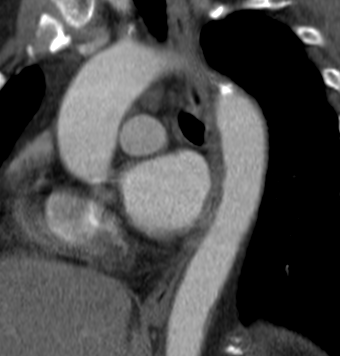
Oblique sagittal (candy-cane) CT angiogram reformat of the thoracic aorta.
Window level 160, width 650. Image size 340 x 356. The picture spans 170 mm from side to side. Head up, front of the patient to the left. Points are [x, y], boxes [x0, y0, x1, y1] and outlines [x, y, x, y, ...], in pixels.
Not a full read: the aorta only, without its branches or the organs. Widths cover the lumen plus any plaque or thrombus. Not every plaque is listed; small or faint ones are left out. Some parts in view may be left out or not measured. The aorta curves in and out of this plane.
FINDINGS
Aorta from the ascending part to the arch outline [127, 37, 146, 49, 153, 49, 163, 58, 167, 57, 168, 68, 159, 69, 127, 107, 119, 120, 104, 180, 99, 182, 102, 186, 91, 186, 84, 176, 74, 173, 63, 158, 58, 136, 60, 111, 65, 95, 85, 64]: no aneurysm, dissection or stenosis, greatest width here about 30 mm.
Aorta from the descending thoracic part to the diaphragm outline [210, 82, 229, 82, 243, 89, 236, 93, 245, 94, 262, 119, 264, 171, 254, 218, 246, 222, 224, 281, 208, 308, 196, 355, 168, 355, 174, 302, 191, 260, 214, 223, 214, 207, 219, 206, 226, 177, 221, 168, 221, 139, 212, 123, 217, 106, 215, 84]: not aneurysmal, dissected or narrowed, greatest width here about 22 mm. Calcified plaque: [225, 89].
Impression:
No aneurysm, dissection or stenosis here. Atherosclerosis, with calcified plaque.